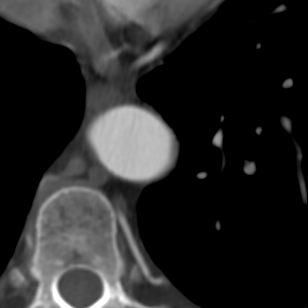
Axial CT angiogram image of the chest.
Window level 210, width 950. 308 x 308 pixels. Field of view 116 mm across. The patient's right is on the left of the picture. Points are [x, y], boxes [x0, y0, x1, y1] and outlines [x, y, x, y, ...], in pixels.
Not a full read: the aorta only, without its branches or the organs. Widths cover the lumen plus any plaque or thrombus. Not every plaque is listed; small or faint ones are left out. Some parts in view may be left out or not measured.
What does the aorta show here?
[{"segment": "descending thoracic aorta", "location": "outline [118, 108, 145, 111, 169, 133, 167, 163, 150, 178, 132, 179, 117, 174, 100, 159, 91, 141, 95, 122]", "finding": "not aneurysmal, dissected or narrowed", "size": "short axis about 26 mm (oblique cut)", "patent lumen": "near 430 HU"}]